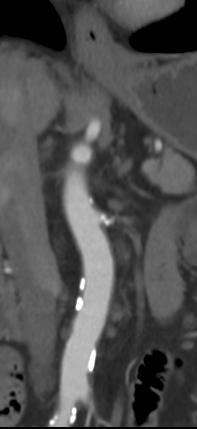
Coronal CT angiography reformat of the abdominal aorta.
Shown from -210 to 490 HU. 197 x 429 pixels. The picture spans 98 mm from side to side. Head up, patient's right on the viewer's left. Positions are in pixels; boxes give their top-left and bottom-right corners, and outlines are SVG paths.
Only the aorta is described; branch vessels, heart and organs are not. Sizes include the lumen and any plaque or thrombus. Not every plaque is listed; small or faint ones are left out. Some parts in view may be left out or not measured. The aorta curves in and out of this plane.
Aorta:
Abdominal aorta outline M75 139L92 141L88 185L94 203L110 217L106 230L114 252L115 285L106 329L90 371L92 402L56 403L61 351L81 290V261L65 225L61 200L64 164L69 160V146Z: no aneurysm, dissection or stenosis, up to about 20 mm wide on this picture. Wall calcification: (x=79, y=304); (x=92, y=363).
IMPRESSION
No aneurysm, dissection or stenosis here. Atherosclerosis, with calcified plaque.